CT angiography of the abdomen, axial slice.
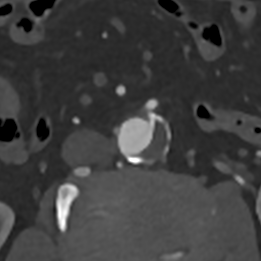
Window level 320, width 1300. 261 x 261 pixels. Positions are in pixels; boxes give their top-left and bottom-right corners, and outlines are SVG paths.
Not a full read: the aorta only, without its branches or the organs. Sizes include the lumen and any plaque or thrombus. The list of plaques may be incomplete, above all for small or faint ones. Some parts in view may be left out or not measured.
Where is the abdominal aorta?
x1=118 y1=116 x2=165 y2=161.
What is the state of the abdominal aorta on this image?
Wall thickened by plaque or thrombus, with at most mild narrowing of the lumen.
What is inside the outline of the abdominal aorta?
Contrast-filled lumen: outline M132 119L147 121V129L152 137L142 150L125 154L120 149L118 135L123 123Z, on the right anterior side, taking 50% of the vessel's area. Non-calcified plaque or thrombus: outline M156 127L161 128L163 145L157 160L148 161L141 154L153 140Z, along the left posterior wall, near 30 HU. Calcified plaque: (x=134, y=160), on the right posterior side.